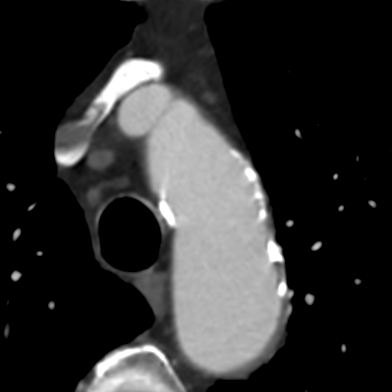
CT angiography of the upper chest, axial slice.
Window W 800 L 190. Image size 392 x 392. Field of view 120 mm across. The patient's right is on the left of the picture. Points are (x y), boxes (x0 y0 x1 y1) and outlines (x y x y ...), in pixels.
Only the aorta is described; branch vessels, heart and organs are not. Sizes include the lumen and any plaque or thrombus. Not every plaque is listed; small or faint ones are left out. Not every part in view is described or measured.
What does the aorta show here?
Aortic arch: outline (150 84 160 84 176 100 187 102 229 146 240 150 266 209 264 232 282 249 275 276 284 284 284 298 275 329 250 360 226 371 194 362 177 334 177 229 160 214 149 171 149 137 129 129 136 93)
- finding: single lumen, without aneurysm or stenosis
- size: cut lengthwise, about 32 mm wide
- calcified plaque: (168 215); (250 173); (272 247); (282 287)